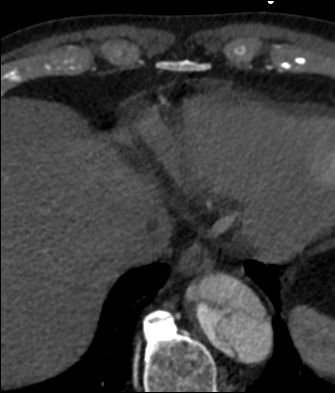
CT angiography of the chest, axial slice.
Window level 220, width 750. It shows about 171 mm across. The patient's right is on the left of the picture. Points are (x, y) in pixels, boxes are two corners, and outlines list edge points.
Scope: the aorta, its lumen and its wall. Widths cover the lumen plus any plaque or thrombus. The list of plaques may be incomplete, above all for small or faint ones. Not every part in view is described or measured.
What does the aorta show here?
Descending thoracic aorta (185, 274)-(270, 362): dissection, with two lumens, about 33 mm wide, cut at a slant. True lumen: (208, 318), on the right side, near 330 HU. False lumen: outline (207, 274) (237, 280) (262, 306) (257, 309) (264, 314) (256, 319) (269, 324) (270, 344) (261, 359) (243, 361) (232, 345) (223, 344) (228, 338) (216, 338) (224, 314) (240, 307) (216, 304) (208, 295) (185, 298) (191, 283), near 250 HU. Non-calcified plaque or thrombus: outline (197, 296) (207, 297) (214, 304) (222, 307) (217, 309) (209, 307) (204, 302) (198, 303) (195, 309) (198, 325) (191, 320) (185, 307) (186, 301) (193, 301), on the right side, about 40 HU.